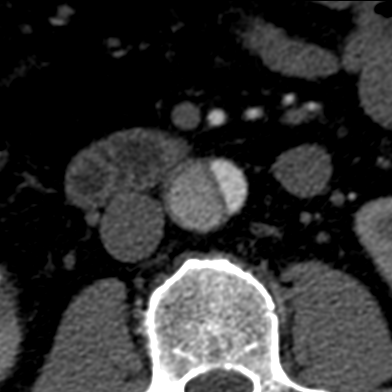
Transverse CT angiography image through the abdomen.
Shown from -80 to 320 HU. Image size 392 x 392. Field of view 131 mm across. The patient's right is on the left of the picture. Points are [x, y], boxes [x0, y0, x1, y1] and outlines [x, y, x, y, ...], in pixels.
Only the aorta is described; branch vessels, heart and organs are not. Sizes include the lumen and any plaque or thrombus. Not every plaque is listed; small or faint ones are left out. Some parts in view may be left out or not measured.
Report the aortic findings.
Abdominal aorta [165, 160, 246, 229]: dissected, with a true and a false lumen, 28 x 23 mm. True lumen: [231, 185], on the left side, near 190 HU. False lumen: outline [190, 170, 196, 171, 195, 182, 203, 178, 204, 185, 212, 188, 212, 200, 221, 206, 218, 222, 207, 229, 184, 225, 171, 209, 171, 197, 179, 194, 172, 190, 173, 182], along the right posterior wall, about 120 HU. Non-calcified wall material: outline [191, 160, 197, 160, 198, 164, 189, 167, 187, 173, 171, 178, 179, 166], on the right anterior side; [205, 165], on the anterior side.